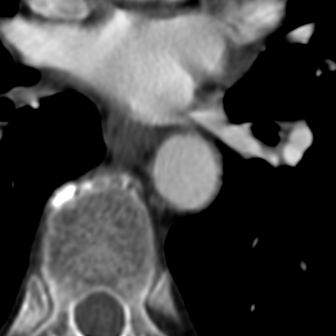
CT angiography of the chest, axial slice.
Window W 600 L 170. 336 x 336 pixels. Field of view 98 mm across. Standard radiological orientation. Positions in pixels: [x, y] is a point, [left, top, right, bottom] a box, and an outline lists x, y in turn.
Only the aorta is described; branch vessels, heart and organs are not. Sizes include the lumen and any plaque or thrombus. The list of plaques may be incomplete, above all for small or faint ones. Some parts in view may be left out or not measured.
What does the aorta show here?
Descending aorta: outline [172, 139, 198, 139, 212, 155, 214, 188, 195, 207, 184, 207, 165, 195, 155, 178, 158, 155]
- finding: not aneurysmal, dissected or narrowed
- size: measuring 20 by 18 mm